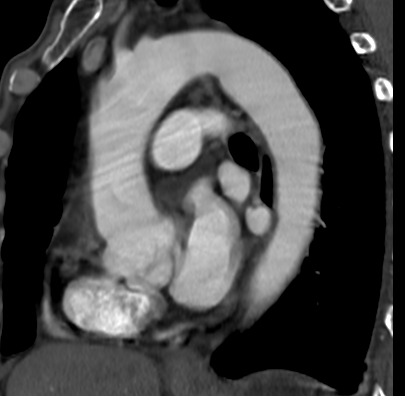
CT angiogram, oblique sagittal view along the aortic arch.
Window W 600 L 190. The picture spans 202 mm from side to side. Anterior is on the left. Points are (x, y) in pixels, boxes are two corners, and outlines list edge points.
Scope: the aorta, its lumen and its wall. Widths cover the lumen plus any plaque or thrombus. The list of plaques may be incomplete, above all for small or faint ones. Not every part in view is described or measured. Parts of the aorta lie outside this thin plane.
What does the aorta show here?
Aorta from the ascending part to the descending thoracic part outline (197, 31) (236, 36) (272, 58) (320, 136) (310, 247) (280, 297) (240, 297) (267, 234) (279, 224) (279, 171) (270, 167) (261, 127) (212, 72) (186, 80) (145, 136) (142, 202) (153, 206) (157, 219) (88, 217) (95, 211) (90, 124) (100, 86) (111, 80) (122, 53): no dissection or stenosis seen; the true width is hard to judge on this cut, only partly in this plane. Non-calcified wall material: (273, 163); outline (295, 264) (298, 267) (293, 284) (287, 285) (280, 297) (272, 297) (271, 295) (280, 289); outline (308, 238) (311, 239) (310, 247) (307, 254) (302, 257) (302, 261) (299, 262) (300, 253).